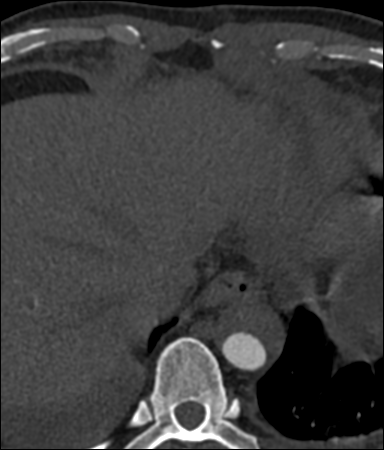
Transverse CT angiogram image through the chest.
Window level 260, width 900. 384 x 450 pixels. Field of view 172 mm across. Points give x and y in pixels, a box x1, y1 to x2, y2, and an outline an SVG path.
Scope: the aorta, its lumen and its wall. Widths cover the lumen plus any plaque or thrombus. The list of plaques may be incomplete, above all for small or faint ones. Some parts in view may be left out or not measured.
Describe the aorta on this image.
Descending thoracic aorta: outline M243 305L266 306L278 315L284 327V345L281 353L269 365L261 368L246 369L235 366L222 351V323L231 311Z
- finding: dissected segment
- size: diameter about 29 mm
- true lumen: outline M240 332L256 338L264 349V362L257 368L235 366L222 351V345L227 337Z, on the right posterior side, near 380 HU
- non-calcified wall material: (x=261, y=323), on the left anterior side